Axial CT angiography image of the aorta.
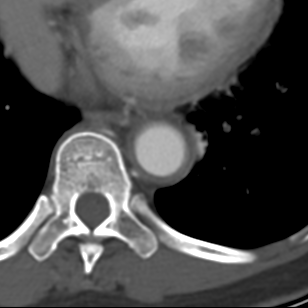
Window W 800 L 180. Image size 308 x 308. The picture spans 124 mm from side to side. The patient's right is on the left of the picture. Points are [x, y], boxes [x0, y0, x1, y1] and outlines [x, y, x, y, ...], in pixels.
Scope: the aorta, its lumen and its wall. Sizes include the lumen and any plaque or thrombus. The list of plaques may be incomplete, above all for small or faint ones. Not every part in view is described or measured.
Aorta:
Aorta [136, 126, 184, 175]: single lumen, without aneurysm or stenosis, about 20 mm across.
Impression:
No aneurysm, dissection or stenosis here.